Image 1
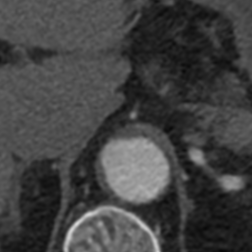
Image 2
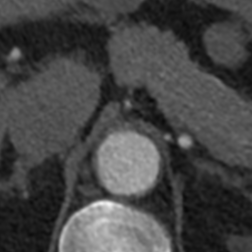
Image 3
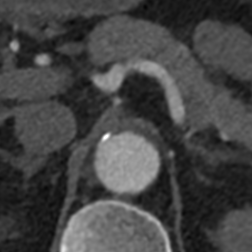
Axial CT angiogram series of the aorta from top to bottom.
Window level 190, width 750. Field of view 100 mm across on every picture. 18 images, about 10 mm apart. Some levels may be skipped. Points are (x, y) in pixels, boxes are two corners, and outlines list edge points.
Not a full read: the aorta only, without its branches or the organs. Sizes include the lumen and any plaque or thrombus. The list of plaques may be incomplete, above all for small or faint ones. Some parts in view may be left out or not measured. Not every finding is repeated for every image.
Image 1. Aorta outline (135, 138) (144, 138) (153, 143) (161, 151) (168, 167) (165, 184) (152, 198) (144, 201) (113, 194) (96, 177) (96, 164) (105, 148) (112, 141): no aneurysm, dissection or stenosis, about 27 mm across. Non-calcified plaque or thrombus: (101, 174), on the right side.
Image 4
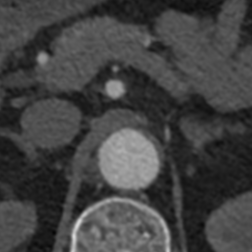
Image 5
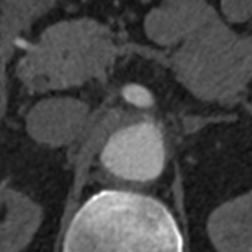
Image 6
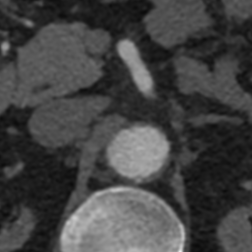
Image 4. Aorta outline (121, 129) (137, 131) (156, 151) (158, 169) (144, 186) (117, 186) (102, 172) (100, 148) (113, 133): not aneurysmal, dissected or narrowed, about 23 mm across.
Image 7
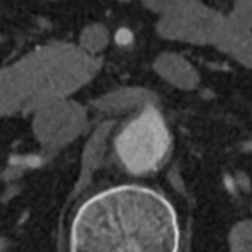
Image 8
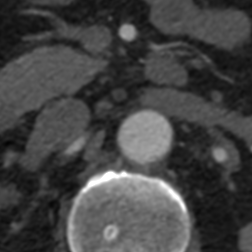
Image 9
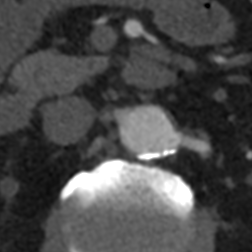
Image 8. Abdominal aorta outline (142, 111) (155, 112) (170, 128) (168, 147) (153, 160) (132, 159) (120, 145) (123, 123): single lumen, without aneurysm or stenosis, measuring 21 by 20 mm.
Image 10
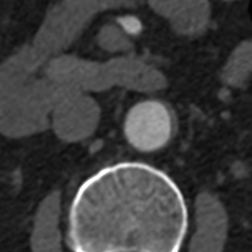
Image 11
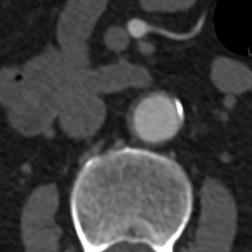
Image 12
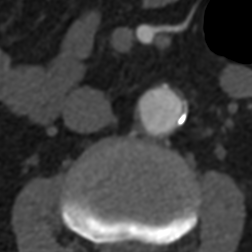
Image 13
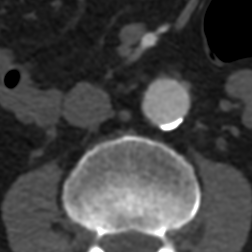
Image 11. Abdominal aorta outline (146, 94) (174, 97) (180, 104) (182, 121) (169, 137) (145, 140) (130, 128) (127, 120) (130, 104): single lumen, without aneurysm or stenosis, 22 x 19 mm. Patent lumen: (155, 119). Non-calcified plaque or thrombus: (131, 114), on the right side. Calcified plaque: (179, 107), along the left wall.
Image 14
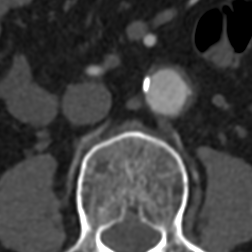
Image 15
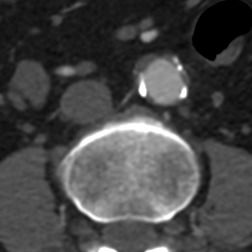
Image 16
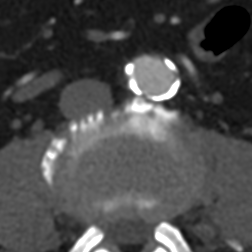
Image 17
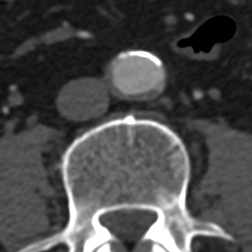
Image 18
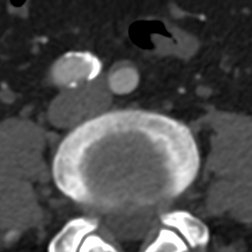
Image 17. Abdominal aorta outline (132, 50) (152, 53) (161, 62) (163, 88) (146, 100) (117, 95) (108, 86) (108, 69) (122, 52): no aneurysm, dissection or stenosis, short axis about 20 mm (oblique cut). Patent lumen: (135, 75). Non-calcified plaque or thrombus: (111, 80), on the right side; (143, 96), along the left posterior wall. Calcified plaque: (145, 54), on the anterior side.
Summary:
No aneurysm, dissection or stenosis on these images. Atherosclerosis, with calcified plaque and non-calcified plaque or thrombus.